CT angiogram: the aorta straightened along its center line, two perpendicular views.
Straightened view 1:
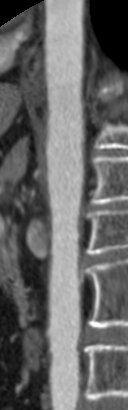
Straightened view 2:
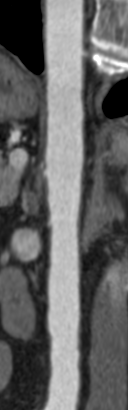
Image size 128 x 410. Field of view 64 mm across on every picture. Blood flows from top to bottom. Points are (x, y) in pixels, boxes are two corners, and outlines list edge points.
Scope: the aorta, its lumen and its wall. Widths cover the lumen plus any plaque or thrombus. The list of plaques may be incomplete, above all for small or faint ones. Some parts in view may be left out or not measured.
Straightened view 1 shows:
Aorta from the descending thoracic part to the abdominal part outline (45, 0) (82, 0) (83, 6) (80, 81) (83, 177) (77, 217) (80, 325) (76, 349) (79, 392) (75, 409) (52, 409) (50, 392) (52, 355) (48, 330) (52, 212) (46, 158) (49, 110) (45, 72): single lumen, without aneurysm or stenosis, greatest width here about 19 mm.
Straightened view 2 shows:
Aorta from the descending thoracic part to the abdominal part outline (46, 0) (82, 0) (83, 52) (80, 100) (83, 156) (76, 220) (79, 386) (75, 409) (44, 409) (48, 403) (52, 375) (52, 337) (48, 324) (52, 226) (48, 182) (42, 164) (45, 162) (48, 126): no aneurysm, dissection or stenosis, up to about 18 mm wide on this picture.
Impression:
No aneurysm, dissection or stenosis here.